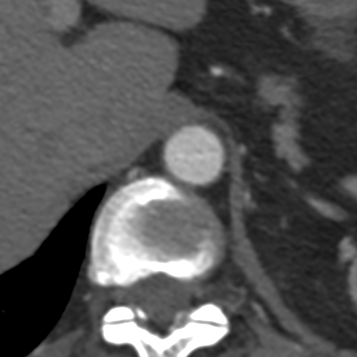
CT angiography of the aorta, axial slice.
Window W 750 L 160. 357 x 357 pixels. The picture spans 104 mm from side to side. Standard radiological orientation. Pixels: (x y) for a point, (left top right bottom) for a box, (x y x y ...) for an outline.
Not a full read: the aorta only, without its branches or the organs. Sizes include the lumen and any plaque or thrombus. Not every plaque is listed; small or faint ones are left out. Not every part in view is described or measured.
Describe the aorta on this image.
[{"segment": "aorta", "location": "(167 128 218 182)", "finding": "normal", "size": "measuring 16 by 15 mm"}]